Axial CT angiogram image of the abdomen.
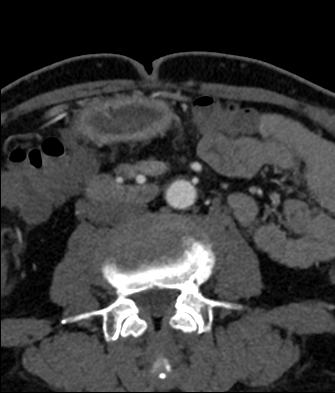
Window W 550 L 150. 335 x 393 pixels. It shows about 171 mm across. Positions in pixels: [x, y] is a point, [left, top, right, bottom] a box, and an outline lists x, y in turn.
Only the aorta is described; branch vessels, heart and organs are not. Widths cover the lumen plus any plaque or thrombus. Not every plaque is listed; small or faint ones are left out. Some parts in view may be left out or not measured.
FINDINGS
Abdominal aorta outline [177, 181, 187, 182, 194, 190, 193, 201, 184, 207, 174, 206, 166, 198, 170, 186]: no aneurysm, dissection or stenosis, diameter about 14 mm.
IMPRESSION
No aneurysm, dissection or stenosis here.